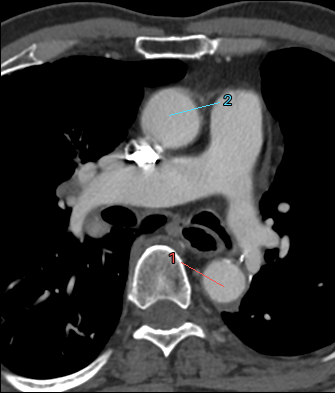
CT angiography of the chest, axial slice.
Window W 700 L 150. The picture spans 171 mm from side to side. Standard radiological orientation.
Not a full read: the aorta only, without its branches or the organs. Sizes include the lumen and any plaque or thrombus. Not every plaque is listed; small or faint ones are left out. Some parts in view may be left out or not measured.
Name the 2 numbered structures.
1. Lumen of the descending thoracic aorta.
2. Lumen of the ascending aorta.
No aneurysm, dissection or stenosis here. Atherosclerosis, with aortic wall calcification.